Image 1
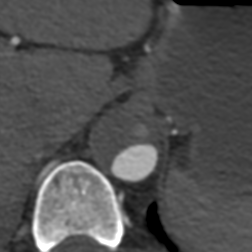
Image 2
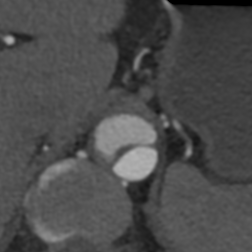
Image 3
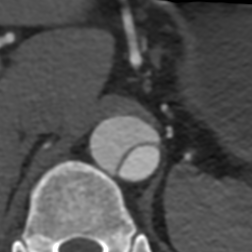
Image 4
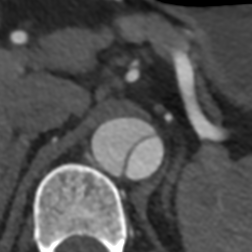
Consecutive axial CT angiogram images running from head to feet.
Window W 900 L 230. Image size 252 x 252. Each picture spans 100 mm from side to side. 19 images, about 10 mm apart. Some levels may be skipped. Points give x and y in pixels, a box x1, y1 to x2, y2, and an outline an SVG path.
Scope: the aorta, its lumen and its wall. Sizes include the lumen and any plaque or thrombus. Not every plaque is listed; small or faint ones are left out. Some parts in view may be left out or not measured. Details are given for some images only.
Image 3. Aorta outline M111 117H137L155 130L159 161L145 178L126 180L111 175L92 156V132L103 120Z: dissected, with a true and a false lumen, measuring 29 by 25 mm. True lumen: (x=141, y=162), on the left posterior side. False lumen: (x=112, y=139), along the right anterior wall, about 310 HU.
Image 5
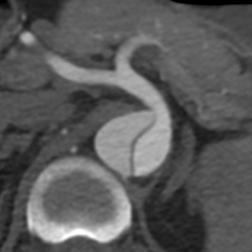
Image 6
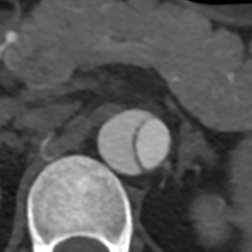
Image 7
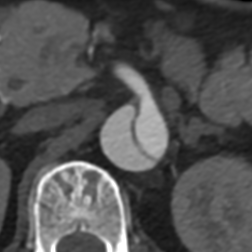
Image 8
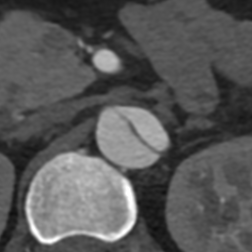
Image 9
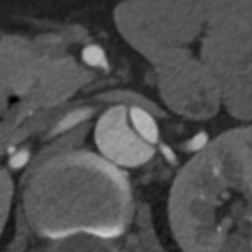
Image 8. Aorta outline M109 107L141 108L160 122L166 133V144L150 165L123 168L101 151L96 138L97 122Z: dissection, measuring 29 by 24 mm. True lumen: (x=152, y=132), on the left side. False lumen: (x=116, y=139), on the right side, about 330 HU.
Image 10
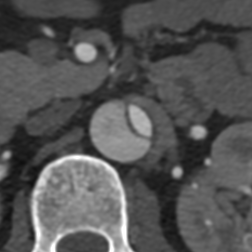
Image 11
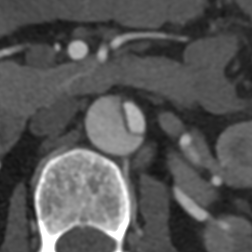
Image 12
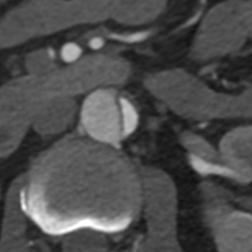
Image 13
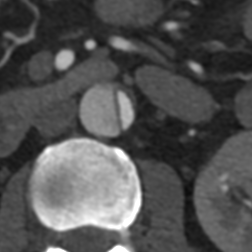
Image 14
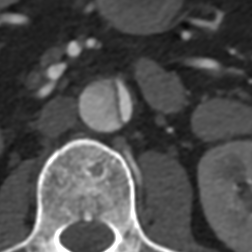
Image 13. Abdominal aorta outline M94 86H111L121 91L132 105V122L113 136L89 131L80 118V102Z: dissection, with two lumens, measuring 22 by 20 mm. True lumen: (x=126, y=112), along the left wall. False lumen: (x=97, y=112), on the right side, about 270 HU.
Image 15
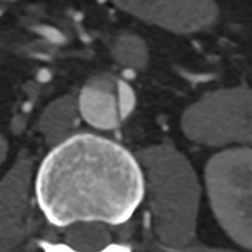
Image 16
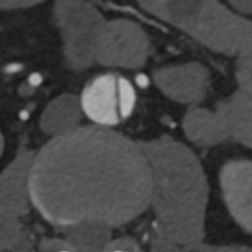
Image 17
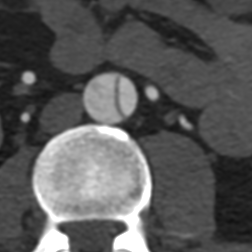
Image 17. Abdominal aorta outline M104 73L125 76L135 90L133 111L113 124H101L84 106L85 87L96 76Z: dissected, with a true and a false lumen, about 21 mm across. True lumen: (x=126, y=97), on the left side. False lumen: (x=99, y=99), along the right wall, about 340 HU.
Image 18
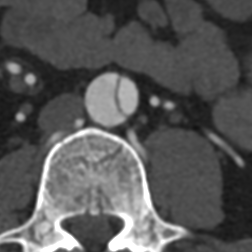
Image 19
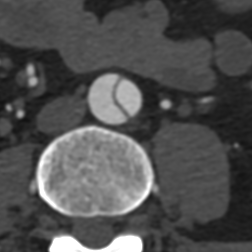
Image 19. Abdominal aorta outline M104 75L121 76L133 83L140 93L137 112L118 124L101 121L89 105L92 83Z: dissection, with two lumens, about 20 mm across. True lumen: (x=127, y=94), along the left wall. False lumen: (x=101, y=99), along the right wall, about 380 HU.
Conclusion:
Dissection of the aorta, seen from images 1 to 19, widest on image 1 (short axis about 27 mm).